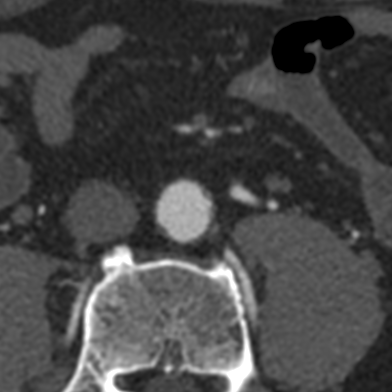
CT angiography of the abdomen, axial slice.
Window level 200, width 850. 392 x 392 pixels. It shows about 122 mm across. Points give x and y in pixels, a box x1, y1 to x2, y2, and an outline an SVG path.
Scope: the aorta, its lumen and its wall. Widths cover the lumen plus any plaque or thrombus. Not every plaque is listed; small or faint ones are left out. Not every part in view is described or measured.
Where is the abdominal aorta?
x1=158 y1=183 x2=210 y2=238.
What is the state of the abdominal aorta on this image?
Not aneurysmal, dissected or narrowed.
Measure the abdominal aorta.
17 x 16 mm.
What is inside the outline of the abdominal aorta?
Patent lumen: near 350 HU.